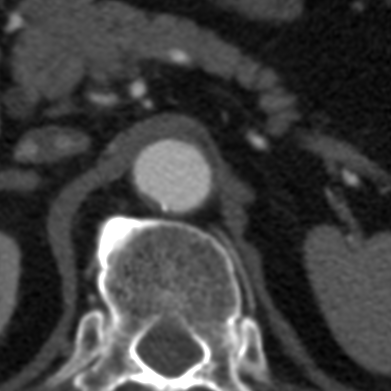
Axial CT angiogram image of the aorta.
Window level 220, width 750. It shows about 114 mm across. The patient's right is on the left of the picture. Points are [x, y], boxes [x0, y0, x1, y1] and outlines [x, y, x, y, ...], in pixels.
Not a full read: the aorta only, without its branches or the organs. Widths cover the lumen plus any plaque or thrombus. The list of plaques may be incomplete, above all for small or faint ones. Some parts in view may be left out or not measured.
Findings:
Aorta outline [160, 141, 192, 145, 207, 164, 209, 190, 191, 211, 167, 213, 139, 195, 134, 162, 147, 145]: not aneurysmal, dissected or narrowed, about 22 mm across.
Impression:
No aneurysm, dissection or stenosis here.